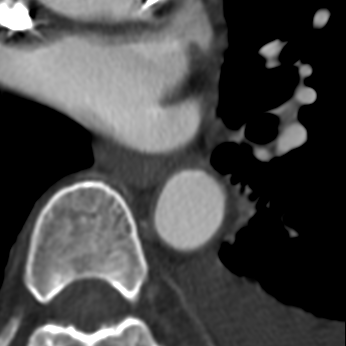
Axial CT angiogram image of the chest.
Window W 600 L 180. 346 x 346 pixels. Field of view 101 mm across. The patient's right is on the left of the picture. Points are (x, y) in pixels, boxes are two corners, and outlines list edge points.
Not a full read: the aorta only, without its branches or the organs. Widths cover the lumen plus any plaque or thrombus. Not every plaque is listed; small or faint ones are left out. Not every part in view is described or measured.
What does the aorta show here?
Descending thoracic aorta (148, 169)-(223, 248): no aneurysm, dissection or stenosis, 24 x 22 mm. Non-calcified wall material: (154, 196), along the right wall, near 30 HU.